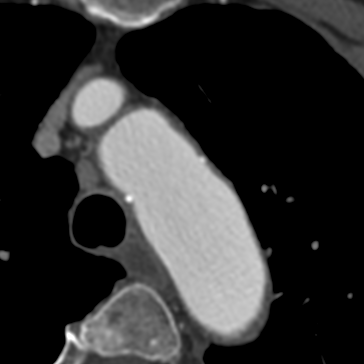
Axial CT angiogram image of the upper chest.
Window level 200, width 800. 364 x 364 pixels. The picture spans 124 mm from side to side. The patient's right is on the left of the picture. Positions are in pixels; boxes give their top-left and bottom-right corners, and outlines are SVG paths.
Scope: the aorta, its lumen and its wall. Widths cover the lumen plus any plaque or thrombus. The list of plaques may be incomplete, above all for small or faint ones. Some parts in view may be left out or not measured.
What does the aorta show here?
Aortic arch outline M140 110L157 112L207 160L209 170L231 190L240 205L262 263L264 283L256 312L232 332H220L204 324L192 312L168 266L147 238L137 212L125 204L121 190L105 170L101 158L103 139L122 118Z: single lumen, without aneurysm or stenosis, seen along its length, about 32 mm in width. Wall calcification: (x=129, y=198).